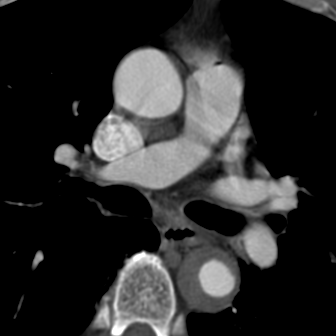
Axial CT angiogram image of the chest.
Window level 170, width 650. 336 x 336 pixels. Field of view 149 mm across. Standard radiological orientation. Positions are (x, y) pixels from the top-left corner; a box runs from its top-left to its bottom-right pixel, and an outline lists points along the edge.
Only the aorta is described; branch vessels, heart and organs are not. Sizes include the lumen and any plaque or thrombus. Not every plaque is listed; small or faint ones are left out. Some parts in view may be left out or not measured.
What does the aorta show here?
Ascending aorta outline (146, 49) (157, 50) (163, 54) (178, 75) (181, 84) (179, 105) (164, 116) (143, 116) (123, 105) (115, 93) (115, 76) (121, 64) (133, 52): not aneurysmal, dissected or narrowed, diameter about 30 mm.
Descending thoracic aorta outline (197, 247) (221, 248) (232, 257) (238, 269) (238, 291) (235, 298) (217, 312) (200, 312) (194, 309) (179, 289) (180, 266) (186, 254): non-enhancing wall thickening beside a narrowed lumen, measuring 30 by 27 mm. Patent lumen: (216, 279), 30% of the cross-section. Wall thickening: (191, 285), around most of the circumference.